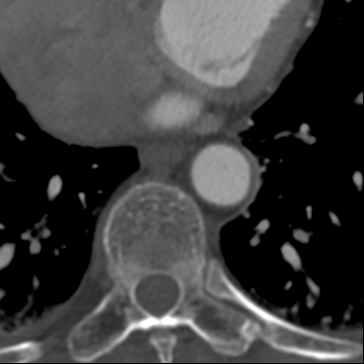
Axial CT angiogram image of the chest.
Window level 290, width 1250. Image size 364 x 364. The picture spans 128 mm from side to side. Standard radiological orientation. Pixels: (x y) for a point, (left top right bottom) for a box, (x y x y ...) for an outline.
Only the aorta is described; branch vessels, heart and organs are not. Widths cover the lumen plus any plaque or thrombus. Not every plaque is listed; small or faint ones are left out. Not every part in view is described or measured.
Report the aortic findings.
Descending aorta (189 145 256 209): not aneurysmal, dissected or narrowed, measuring 25 by 22 mm. Non-calcified wall material: (253 181), on the left side.